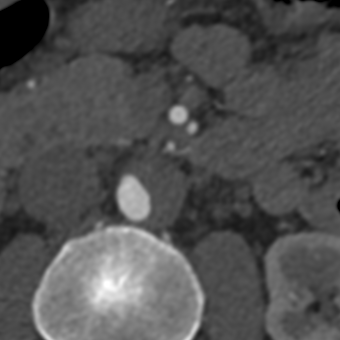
Transverse CT angiogram image through the abdomen.
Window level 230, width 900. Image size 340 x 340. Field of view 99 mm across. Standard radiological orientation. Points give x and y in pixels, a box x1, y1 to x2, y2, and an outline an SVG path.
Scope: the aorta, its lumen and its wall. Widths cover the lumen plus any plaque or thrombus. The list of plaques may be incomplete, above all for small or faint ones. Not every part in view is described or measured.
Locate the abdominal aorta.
Outline M144 155L169 159L186 183L181 209L158 225L129 220L120 211L116 197L120 172L133 159Z.
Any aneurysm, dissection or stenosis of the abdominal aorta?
Dissected segment.
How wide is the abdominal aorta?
Measuring 21 by 20 mm.
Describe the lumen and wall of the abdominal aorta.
True lumen: outline M129 174L149 194V213L141 221L129 220L118 206V185Z, on the right posterior side. Non-calcified wall material: (x=164, y=184), on the left anterior side.